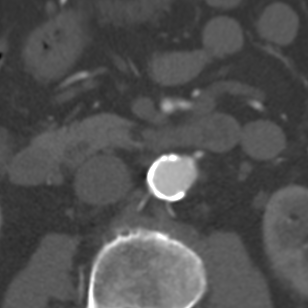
Transverse CT angiogram image through the abdomen.
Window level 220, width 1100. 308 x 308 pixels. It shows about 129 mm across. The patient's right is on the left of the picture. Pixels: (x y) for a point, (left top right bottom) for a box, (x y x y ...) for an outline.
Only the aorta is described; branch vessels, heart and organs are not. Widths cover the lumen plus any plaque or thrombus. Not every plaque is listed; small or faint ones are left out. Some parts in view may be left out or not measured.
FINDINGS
Abdominal aorta outline (163 153 188 156 194 162 191 187 179 200 159 199 147 184 150 165): thickened wall, lumen only mildly narrowed, about 20 mm across. Lumen: outline (185 157 194 166 194 179 173 194 166 194 155 182 158 170 164 164 176 164), taking 55% of the vessel's area, near 430 HU. Calcified plaque: (150 174), on the right side.
IMPRESSION
Wall thickening (plaque or thrombus) of the abdominal aorta. Aortic wall calcification.